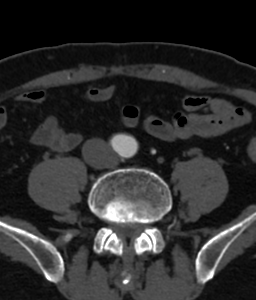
CT angiography of the abdomen, axial slice.
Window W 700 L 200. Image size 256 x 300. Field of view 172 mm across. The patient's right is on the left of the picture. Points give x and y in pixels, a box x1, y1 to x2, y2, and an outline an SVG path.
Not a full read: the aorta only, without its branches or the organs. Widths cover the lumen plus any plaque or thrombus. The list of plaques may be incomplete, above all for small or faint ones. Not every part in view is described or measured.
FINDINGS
Abdominal aorta (x=127, y=152): no dissection or stenosis seen.
IMPRESSION
No dissection or stenosis here.